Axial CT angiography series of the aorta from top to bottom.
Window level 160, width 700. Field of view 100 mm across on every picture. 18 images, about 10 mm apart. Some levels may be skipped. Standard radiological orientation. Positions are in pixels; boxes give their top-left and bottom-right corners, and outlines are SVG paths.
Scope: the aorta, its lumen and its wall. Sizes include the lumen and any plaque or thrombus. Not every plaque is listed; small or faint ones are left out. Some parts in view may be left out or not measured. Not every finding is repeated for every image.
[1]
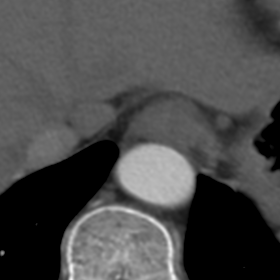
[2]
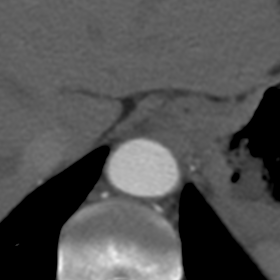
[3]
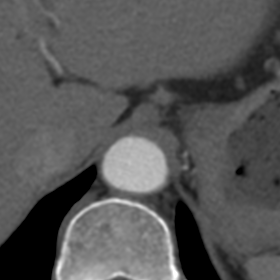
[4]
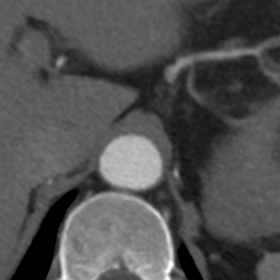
Image 1. Descending thoracic aorta x1=119 y1=145 x2=192 y2=204: unremarkable, short axis about 21 mm (oblique cut).
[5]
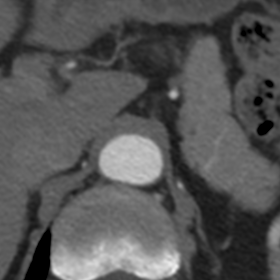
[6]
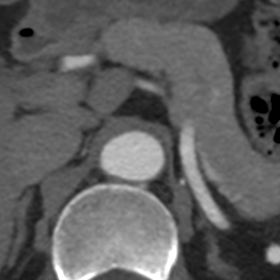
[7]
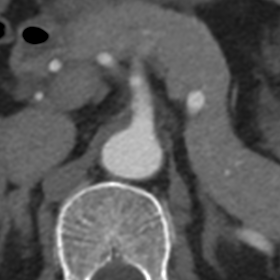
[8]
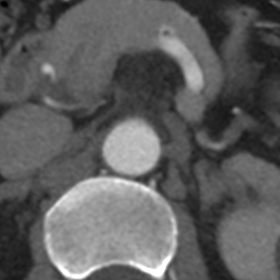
Image 7. Aorta x1=102 y1=120 x2=160 y2=177: normal, 22 x 19 mm.
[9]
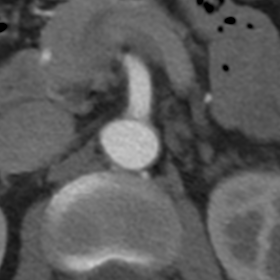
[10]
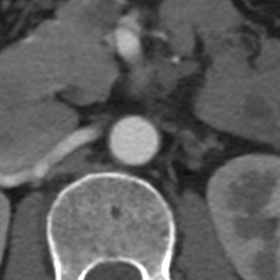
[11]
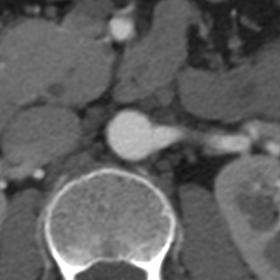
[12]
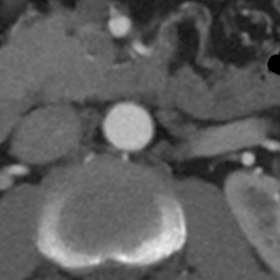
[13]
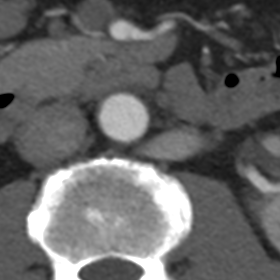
Image 9. Abdominal aorta x1=102 y1=117 x2=156 y2=168: unremarkable, about 19 mm across.
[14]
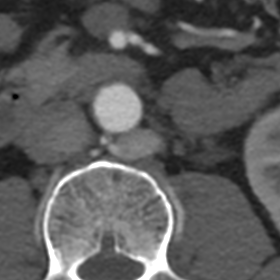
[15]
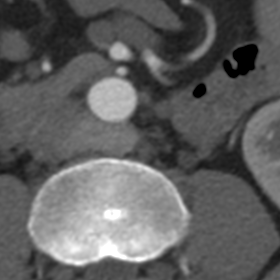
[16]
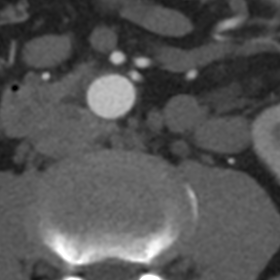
Image 16. Abdominal aorta x1=87 y1=75 x2=133 y2=116: normal, 17 x 15 mm.
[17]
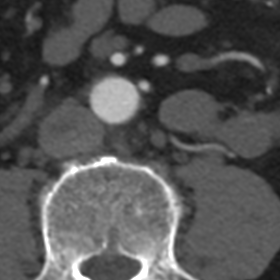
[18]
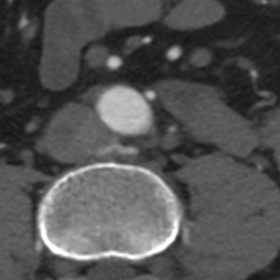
Image 18. Abdominal aorta x1=99 y1=88 x2=148 y2=132: normal, measuring 19 by 16 mm.
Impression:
Normal aorta on these images.